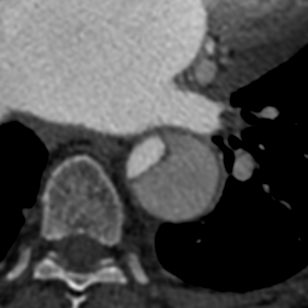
Axial CT angiography image of the chest.
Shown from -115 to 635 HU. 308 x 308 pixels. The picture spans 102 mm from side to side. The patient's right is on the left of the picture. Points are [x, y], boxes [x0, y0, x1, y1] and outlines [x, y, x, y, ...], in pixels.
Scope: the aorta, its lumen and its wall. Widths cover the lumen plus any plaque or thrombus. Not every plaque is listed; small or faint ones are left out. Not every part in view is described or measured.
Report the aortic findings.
Descending thoracic aorta [126, 134, 218, 220]: dissection, with two lumens, measuring 31 by 29 mm. True lumen: outline [165, 134, 175, 134, 176, 142, 172, 148, 165, 145, 159, 163, 147, 171, 127, 175, 128, 154, 142, 140, 153, 136, 163, 140], on the right anterior side. False lumen: [181, 185], near 200 HU.